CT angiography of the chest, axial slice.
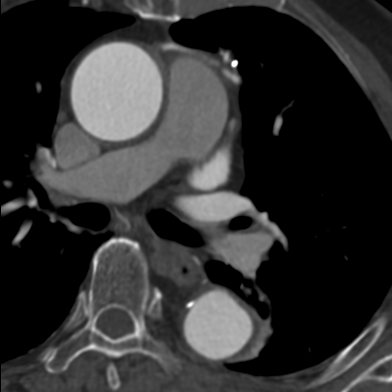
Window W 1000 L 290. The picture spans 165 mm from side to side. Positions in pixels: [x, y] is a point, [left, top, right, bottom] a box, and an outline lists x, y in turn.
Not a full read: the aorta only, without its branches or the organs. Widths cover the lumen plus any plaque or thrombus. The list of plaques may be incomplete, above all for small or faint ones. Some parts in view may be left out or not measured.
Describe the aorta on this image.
Ascending aorta: [72, 43, 160, 140]
- finding: borderline calibre; not dissected or narrowed
- size: about 39 mm across
Descending aorta: [183, 290, 251, 358]
- finding: single lumen, without aneurysm or stenosis
- size: 29 x 28 mm
- wall calcification: [190, 304], on the right anterior side